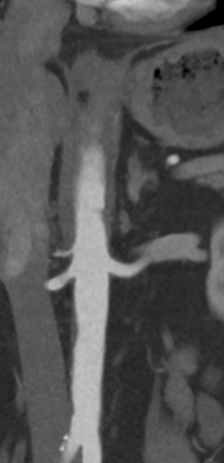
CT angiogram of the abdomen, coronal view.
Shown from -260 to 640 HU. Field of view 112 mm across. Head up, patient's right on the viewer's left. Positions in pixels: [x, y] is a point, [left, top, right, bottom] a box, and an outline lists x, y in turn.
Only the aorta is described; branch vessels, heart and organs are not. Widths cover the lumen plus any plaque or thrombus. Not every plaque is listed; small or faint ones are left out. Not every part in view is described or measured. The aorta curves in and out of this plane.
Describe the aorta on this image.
Abdominal aorta [65, 151, 114, 439]: not aneurysmal, dissected or narrowed, up to about 19 mm wide on this picture. Non-calcified plaque or thrombus: [74, 334], near 40 HU.